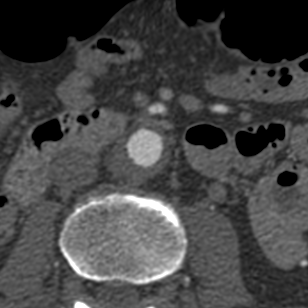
Transverse CT angiogram image through the abdomen.
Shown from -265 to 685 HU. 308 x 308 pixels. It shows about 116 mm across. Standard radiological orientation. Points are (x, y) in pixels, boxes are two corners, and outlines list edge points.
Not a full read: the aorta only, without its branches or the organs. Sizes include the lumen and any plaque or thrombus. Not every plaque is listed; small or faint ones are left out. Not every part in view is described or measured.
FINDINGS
Abdominal aorta outline (137, 129) (152, 129) (165, 142) (165, 156) (152, 169) (138, 169) (126, 159) (125, 141): single lumen, without aneurysm or stenosis, 16 x 15 mm. Contrast-filled lumen: outline (141, 129) (160, 137) (161, 151) (158, 159) (150, 165) (135, 163) (128, 154) (126, 144), about 370 HU.
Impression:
No aneurysm, dissection or stenosis here.